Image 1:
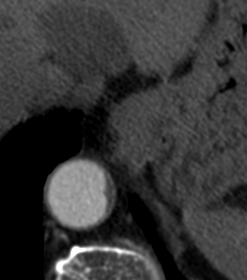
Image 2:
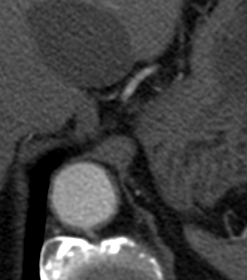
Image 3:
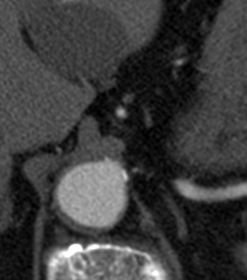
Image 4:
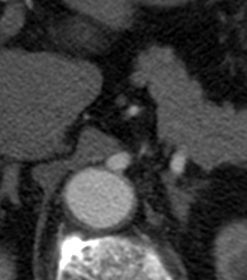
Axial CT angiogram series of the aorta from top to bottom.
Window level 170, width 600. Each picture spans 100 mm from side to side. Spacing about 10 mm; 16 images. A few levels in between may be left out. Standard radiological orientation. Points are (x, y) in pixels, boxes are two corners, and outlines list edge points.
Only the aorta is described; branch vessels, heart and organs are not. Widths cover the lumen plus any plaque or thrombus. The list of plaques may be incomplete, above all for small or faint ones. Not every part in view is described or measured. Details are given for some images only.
Image 3. Aorta (56, 160)-(128, 232): mildly dilated, 32 x 28 mm. Non-calcified wall material: (81, 227), along the right posterior wall.
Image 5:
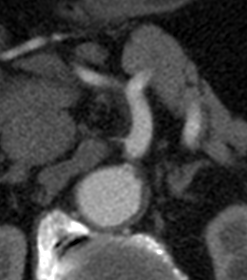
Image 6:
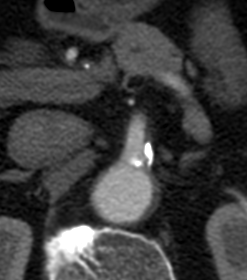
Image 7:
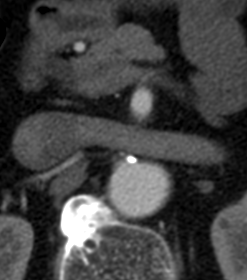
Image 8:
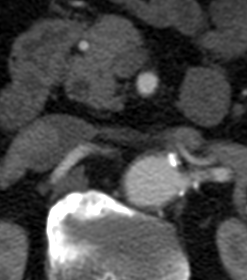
Image 7. Abdominal aorta (108, 158)-(168, 218): single lumen, without aneurysm or stenosis, 25 x 25 mm. Wall calcification: (131, 159), on the anterior side.
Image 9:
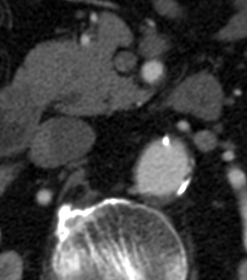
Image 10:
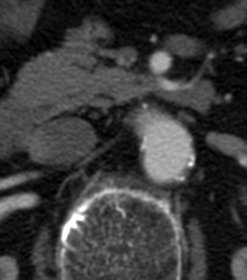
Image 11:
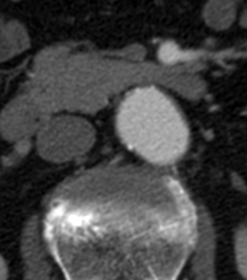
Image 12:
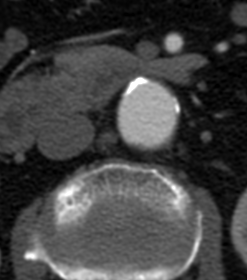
Image 12. Abdominal aorta (119, 77)-(179, 146): mildly dilated, diameter about 26 mm. Wall calcification: (139, 80), along the anterior wall; (177, 108), on the left side.
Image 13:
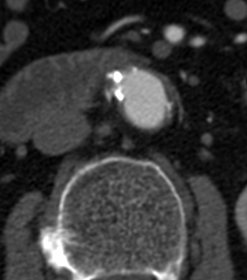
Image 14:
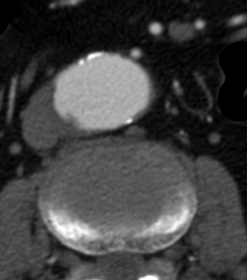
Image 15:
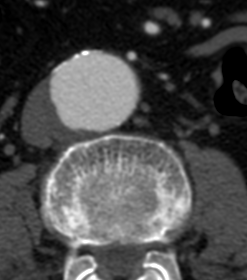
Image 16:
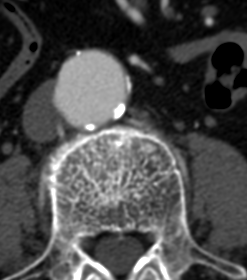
Image 16. Abdominal aorta (55, 51)-(130, 131): aneurysmal, 32 x 30 mm. Wall calcification: (78, 53), on the anterior side; (90, 127), along the posterior wall; (120, 110), along the left posterior wall.
IMPRESSION
Aneurysm of the abdominal aorta, seen from images 14 to 16, widest on image 15 (short axis about 32 mm). Mild dilatation of the aorta, seen from images 3 to 5. Calcified plaque and non-calcified plaque or thrombus.